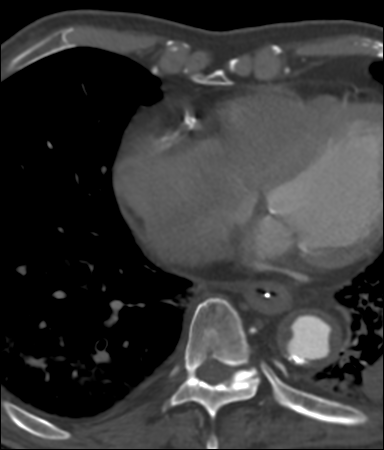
CT angiogram of the aorta, axial slice.
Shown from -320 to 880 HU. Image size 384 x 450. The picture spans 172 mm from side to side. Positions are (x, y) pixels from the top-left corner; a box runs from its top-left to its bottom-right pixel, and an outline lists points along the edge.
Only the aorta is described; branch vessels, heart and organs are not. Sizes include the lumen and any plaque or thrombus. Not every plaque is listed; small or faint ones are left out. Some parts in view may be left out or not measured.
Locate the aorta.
(279, 309)-(338, 366).
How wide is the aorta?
Diameter about 26 mm.
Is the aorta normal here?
Single lumen, without aneurysm or stenosis.
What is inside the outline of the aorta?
Contrast-filled lumen: (310, 332), about 520 HU. Non-calcified wall material: (285, 335). Wall calcification: (296, 358), on the posterior side.